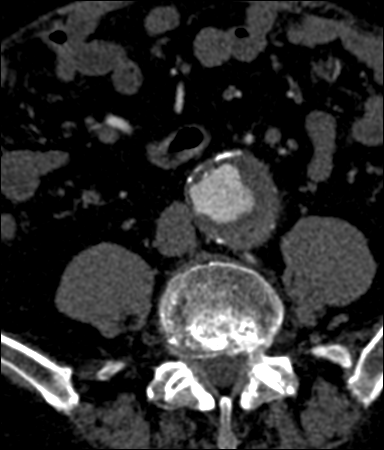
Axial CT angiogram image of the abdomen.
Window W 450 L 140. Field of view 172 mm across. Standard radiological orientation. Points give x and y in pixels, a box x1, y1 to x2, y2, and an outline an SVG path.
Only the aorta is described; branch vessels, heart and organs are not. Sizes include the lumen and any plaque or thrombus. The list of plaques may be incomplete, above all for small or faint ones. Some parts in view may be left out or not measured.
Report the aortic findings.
[{"segment": "abdominal aorta", "location": "x1=189 y1=153 x2=276 y2=248", "finding": "aneurysmal dilatation", "size": "measuring 44 by 39 mm", "lumen": "outline M225 164L236 168L240 183L248 189L252 205L248 210L238 213L235 219L216 221L207 213L197 212L191 196V187L198 185L204 174L209 175Z, on the right side, near 190 HU", "non-calcified wall material": "(x=197, y=180), on the right anterior side; (x=251, y=229), along the left posterior wall"}]